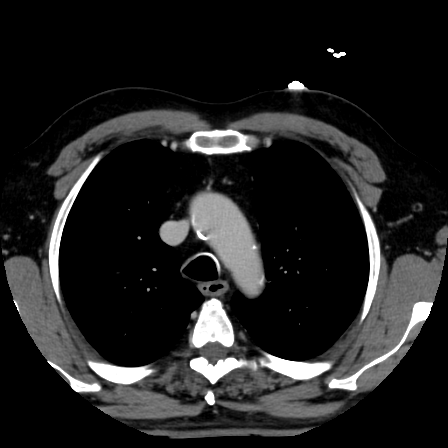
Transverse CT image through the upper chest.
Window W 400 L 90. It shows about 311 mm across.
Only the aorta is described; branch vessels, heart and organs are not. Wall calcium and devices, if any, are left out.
The image passes through the aortic arch.
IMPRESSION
Contrast-enhanced, venous phase. The aortic blood measures about 140 HU. No aneurysm or dissection.